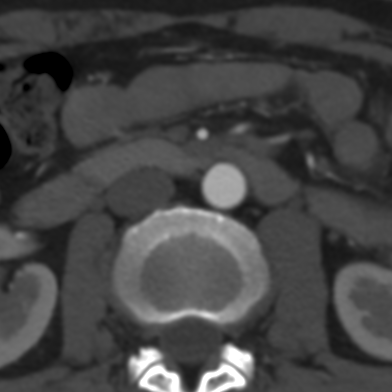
Axial CT angiogram image of the abdomen.
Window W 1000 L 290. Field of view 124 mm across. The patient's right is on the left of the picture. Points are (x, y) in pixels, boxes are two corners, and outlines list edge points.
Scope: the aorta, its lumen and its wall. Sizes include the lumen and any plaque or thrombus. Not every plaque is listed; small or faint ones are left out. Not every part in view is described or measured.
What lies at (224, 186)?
Lumen of the abdominal aorta.
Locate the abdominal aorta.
Outline (215, 165) (233, 165) (244, 176) (244, 195) (237, 204) (215, 206) (204, 195) (204, 176).
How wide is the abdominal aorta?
14 x 13 mm.
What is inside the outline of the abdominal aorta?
Lumen: about 440 HU.
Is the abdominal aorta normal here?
Unremarkable.